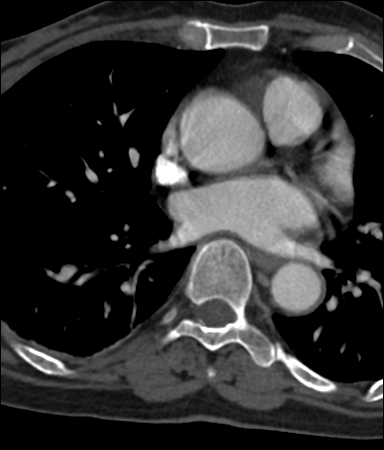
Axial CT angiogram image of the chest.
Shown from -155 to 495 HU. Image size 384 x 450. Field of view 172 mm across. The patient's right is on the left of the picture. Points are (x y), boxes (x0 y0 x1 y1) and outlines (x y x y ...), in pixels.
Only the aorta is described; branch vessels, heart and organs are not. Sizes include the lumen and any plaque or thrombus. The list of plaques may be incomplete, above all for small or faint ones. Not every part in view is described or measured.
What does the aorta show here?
Descending aorta (272 261 321 311): not aneurysmal, dissected or narrowed, measuring 23 by 22 mm.